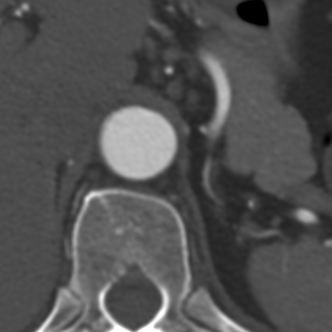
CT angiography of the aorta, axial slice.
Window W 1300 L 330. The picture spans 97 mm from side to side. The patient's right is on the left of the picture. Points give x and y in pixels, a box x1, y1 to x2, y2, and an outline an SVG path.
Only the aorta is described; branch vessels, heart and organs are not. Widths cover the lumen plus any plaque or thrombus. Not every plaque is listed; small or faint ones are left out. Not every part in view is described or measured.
FINDINGS
Aorta x1=99 y1=106 x2=177 y2=179: single lumen, without aneurysm or stenosis, measuring 23 by 22 mm. Contrast-filled lumen: near 630 HU.
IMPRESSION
No aneurysm, dissection or stenosis here.